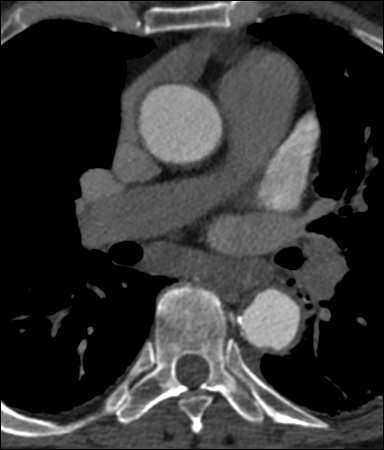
CT angiogram of the chest, axial slice.
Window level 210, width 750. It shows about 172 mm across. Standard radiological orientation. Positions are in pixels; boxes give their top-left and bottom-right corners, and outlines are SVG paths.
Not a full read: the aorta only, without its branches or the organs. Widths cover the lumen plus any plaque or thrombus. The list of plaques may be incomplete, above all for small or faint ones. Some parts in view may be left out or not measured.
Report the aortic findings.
Proximal ascending aorta: x1=141 y1=87 x2=216 y2=162
- finding: single lumen, without aneurysm or stenosis
- size: diameter about 34 mm
- contrast-filled lumen: near 280 HU
Descending thoracic aorta: x1=237 y1=290 x2=299 y2=353
- finding: no aneurysm, dissection or stenosis
- size: diameter about 28 mm
- contrast-filled lumen: (x=279, y=321)
- non-calcified plaque or thrombus: outline M296 333H299L296 342L282 353H264L260 350L263 345H270L277 350Z, on the posterior side, about 100 HU
- calcified plaque: (x=239, y=319), along the right wall